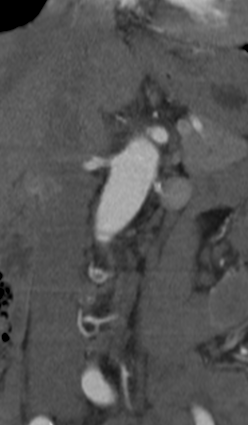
CT angiography of the abdomen, coronal view.
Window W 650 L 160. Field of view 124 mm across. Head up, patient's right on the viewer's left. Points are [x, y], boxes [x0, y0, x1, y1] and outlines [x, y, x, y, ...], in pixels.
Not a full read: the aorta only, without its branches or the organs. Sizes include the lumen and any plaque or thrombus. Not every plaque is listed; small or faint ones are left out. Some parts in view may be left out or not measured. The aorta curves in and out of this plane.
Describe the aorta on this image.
Abdominal aorta outline [136, 138, 143, 138, 155, 147, 158, 155, 155, 176, 137, 211, 124, 226, 108, 237, 98, 237, 97, 213, 102, 194, 109, 182, 111, 165, 117, 155]: no aneurysm, dissection or stenosis, greatest width here about 22 mm.